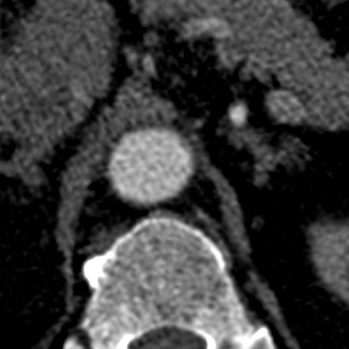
Axial CT angiogram image of the aorta.
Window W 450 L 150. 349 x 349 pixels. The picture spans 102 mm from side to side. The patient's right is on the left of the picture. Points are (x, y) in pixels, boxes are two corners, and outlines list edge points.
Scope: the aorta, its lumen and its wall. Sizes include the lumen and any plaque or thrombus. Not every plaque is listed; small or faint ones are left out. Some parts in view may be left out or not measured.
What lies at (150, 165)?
Patent lumen of the aorta.
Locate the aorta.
(111, 129)-(190, 202).
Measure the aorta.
Diameter about 23 mm.
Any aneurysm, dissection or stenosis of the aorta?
Not aneurysmal, dissected or narrowed.
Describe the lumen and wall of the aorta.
Patent lumen: near 220 HU.